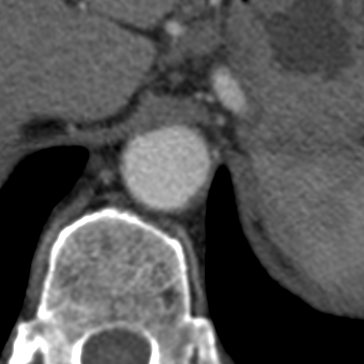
Axial CT angiogram image of the aorta.
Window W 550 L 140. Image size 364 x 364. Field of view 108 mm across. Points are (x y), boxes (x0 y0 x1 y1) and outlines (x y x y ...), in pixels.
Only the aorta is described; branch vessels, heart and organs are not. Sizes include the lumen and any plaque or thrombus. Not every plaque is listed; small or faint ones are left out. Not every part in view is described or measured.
Aorta:
Aorta (126 128 209 209): single lumen, without aneurysm or stenosis, about 25 mm across.
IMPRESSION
No aneurysm, dissection or stenosis here.